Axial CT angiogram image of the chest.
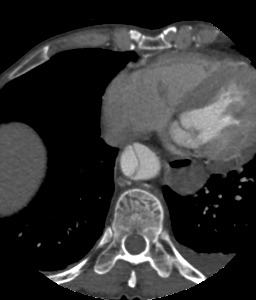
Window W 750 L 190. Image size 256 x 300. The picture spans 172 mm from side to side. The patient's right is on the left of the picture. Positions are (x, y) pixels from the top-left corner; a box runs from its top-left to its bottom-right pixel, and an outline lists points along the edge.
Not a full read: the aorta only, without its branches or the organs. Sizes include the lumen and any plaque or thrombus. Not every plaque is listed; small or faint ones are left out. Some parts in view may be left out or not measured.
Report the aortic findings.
Descending thoracic aorta (121, 144)-(159, 178): dissection, about 23 mm wide, cut at a slant. True lumen: outline (128, 146) (132, 147) (138, 155) (136, 158) (139, 159) (138, 169) (135, 169) (130, 176) (126, 175) (121, 167) (121, 156), on the right side, about 340 HU. False lumen: outline (138, 144) (143, 145) (151, 151) (158, 160) (158, 170) (154, 175) (147, 178) (133, 177) (140, 166) (140, 158) (135, 150), on the left side, about 320 HU.